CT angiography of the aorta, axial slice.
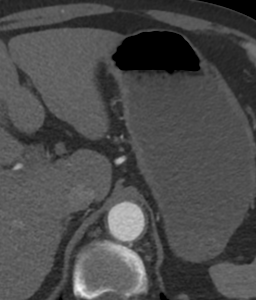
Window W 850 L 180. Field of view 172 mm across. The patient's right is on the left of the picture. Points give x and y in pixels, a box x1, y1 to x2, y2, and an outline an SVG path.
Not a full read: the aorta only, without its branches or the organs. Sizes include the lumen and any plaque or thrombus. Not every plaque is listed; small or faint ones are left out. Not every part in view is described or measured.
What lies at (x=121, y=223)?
Contrast-filled lumen of the aorta.
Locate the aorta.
x1=105 y1=198 x2=148 y2=242.
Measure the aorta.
30 x 28 mm.
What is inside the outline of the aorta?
Contrast-filled lumen: outline M124 201L133 203L139 207L144 219V225L140 233L129 241H123L116 238L110 232L108 223L109 211L116 204Z. Non-calcified wall material: (x=146, y=221), on the left side, near 60 HU.
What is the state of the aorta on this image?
Mildly dilated; no dissection or stenosis.